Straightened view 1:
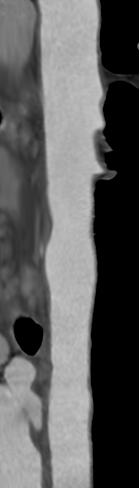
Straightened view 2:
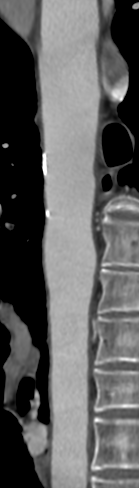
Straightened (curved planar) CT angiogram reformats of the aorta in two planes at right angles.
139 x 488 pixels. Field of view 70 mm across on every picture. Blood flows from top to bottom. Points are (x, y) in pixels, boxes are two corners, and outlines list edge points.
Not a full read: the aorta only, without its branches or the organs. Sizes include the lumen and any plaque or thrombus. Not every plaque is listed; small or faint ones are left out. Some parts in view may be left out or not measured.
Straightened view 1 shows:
Aorta from the ascending part to the descending thoracic part outline (38, 0) (96, 0) (98, 8) (96, 64) (103, 94) (99, 110) (104, 123) (93, 133) (98, 163) (90, 183) (89, 235) (95, 278) (87, 343) (89, 487) (50, 487) (48, 402) (53, 368) (51, 299) (45, 255) (53, 221) (46, 187): no aneurysm, dissection or stenosis, greatest width here about 29 mm.
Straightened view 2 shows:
Aorta from the ascending part to the descending thoracic part outline (42, 0) (96, 0) (97, 3) (98, 34) (94, 47) (100, 95) (92, 163) (95, 185) (90, 226) (96, 265) (87, 313) (86, 487) (52, 487) (53, 420) (50, 390) (52, 347) (49, 319) (50, 292) (44, 258) (47, 223) (42, 160) (45, 150) (38, 55) (41, 45): single lumen, without aneurysm or stenosis, greatest width here about 29 mm. Calcified plaque: (44, 167); (47, 213).
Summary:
No aneurysm, dissection or stenosis here. Atherosclerosis, with calcified plaque.